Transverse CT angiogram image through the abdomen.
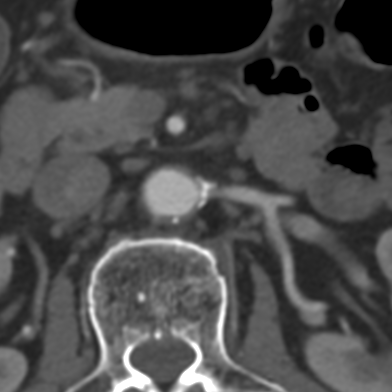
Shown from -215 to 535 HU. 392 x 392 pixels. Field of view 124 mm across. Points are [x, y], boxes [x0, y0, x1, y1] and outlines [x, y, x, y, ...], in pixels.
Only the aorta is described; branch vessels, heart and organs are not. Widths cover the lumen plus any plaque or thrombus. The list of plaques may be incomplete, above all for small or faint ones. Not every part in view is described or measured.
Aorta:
Abdominal aorta [139, 164, 210, 222]: not aneurysmal, dissected or narrowed, measuring 23 by 18 mm.
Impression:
No aneurysm, dissection or stenosis here.